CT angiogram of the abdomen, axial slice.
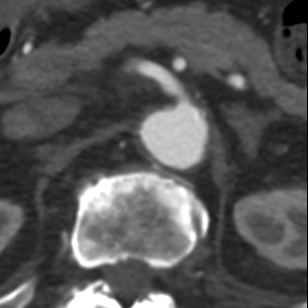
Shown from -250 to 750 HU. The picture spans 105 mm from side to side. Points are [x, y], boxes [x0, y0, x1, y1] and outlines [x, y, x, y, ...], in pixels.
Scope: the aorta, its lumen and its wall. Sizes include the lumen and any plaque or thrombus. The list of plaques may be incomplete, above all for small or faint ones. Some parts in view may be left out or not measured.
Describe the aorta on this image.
Abdominal aorta: [138, 105, 209, 171]
- finding: not aneurysmal, dissected or narrowed
- size: diameter about 24 mm
- contrast-filled lumen: outline [177, 105, 192, 107, 193, 119, 202, 118, 207, 127, 201, 157, 187, 167, 159, 161, 140, 134, 143, 122, 150, 115], near 520 HU
- non-calcified wall material: outline [139, 142, 164, 164, 163, 169, 156, 169, 141, 158], on the right posterior side, near 80 HU